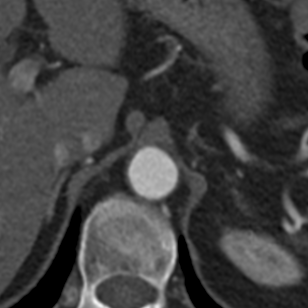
Transverse CT angiography image through the aorta.
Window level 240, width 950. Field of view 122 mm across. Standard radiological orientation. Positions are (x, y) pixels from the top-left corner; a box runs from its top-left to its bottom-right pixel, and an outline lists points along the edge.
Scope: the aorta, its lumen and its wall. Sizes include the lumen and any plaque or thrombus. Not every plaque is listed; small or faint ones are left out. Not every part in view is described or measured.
Aorta:
Aorta (126, 147)-(181, 202): not aneurysmal, dissected or narrowed, 22 x 21 mm.
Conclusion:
No aneurysm, dissection or stenosis here.